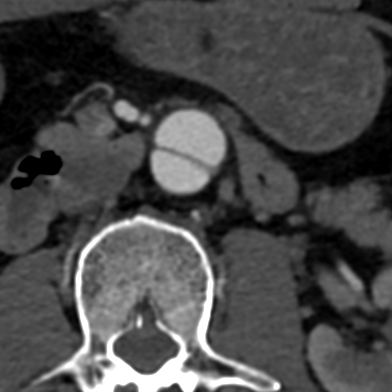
Axial CT angiogram image of the abdomen.
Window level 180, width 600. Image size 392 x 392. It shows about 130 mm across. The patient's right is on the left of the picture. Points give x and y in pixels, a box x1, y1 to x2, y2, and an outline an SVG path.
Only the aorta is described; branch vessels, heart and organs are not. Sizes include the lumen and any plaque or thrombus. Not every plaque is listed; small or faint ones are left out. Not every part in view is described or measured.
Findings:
Abdominal aorta outline M176 112L205 114L224 139L220 160L210 168L208 178L191 191L164 187L152 171L156 132Z: dissected, with a true and a false lumen, measuring 28 by 23 mm. True lumen: (x=177, y=174), on the right posterior side. False lumen: outline M176 112L205 114L222 133L224 150L215 165L156 142L158 128Z, along the left anterior wall, near 280 HU.
Impression:
Dissection of the abdominal aorta.